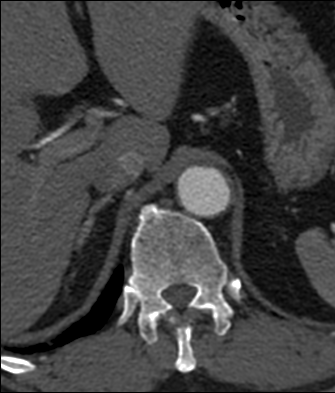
Axial CT angiography image of the aorta.
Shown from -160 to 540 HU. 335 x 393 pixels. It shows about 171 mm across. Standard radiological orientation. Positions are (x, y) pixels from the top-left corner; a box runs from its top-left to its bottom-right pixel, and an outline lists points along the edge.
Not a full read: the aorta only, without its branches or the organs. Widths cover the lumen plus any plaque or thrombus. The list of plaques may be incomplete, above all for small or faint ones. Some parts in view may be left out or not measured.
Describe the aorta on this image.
[{"segment": "aorta", "location": "(178, 164)-(228, 215)", "finding": "no aneurysm, dissection or stenosis", "size": "28 x 24 mm", "contrast-filled lumen": "near 270 HU"}]